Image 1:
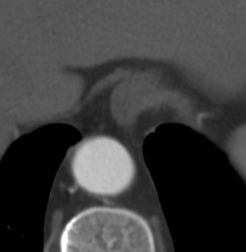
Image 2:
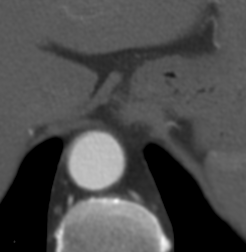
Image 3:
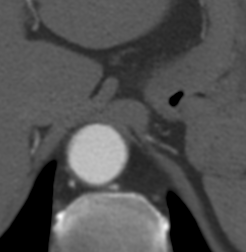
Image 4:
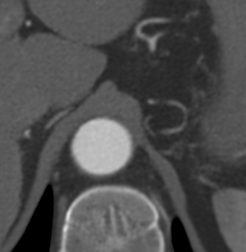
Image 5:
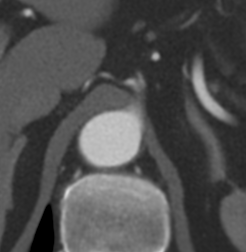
Axial CT angiography series of the aorta from top to bottom.
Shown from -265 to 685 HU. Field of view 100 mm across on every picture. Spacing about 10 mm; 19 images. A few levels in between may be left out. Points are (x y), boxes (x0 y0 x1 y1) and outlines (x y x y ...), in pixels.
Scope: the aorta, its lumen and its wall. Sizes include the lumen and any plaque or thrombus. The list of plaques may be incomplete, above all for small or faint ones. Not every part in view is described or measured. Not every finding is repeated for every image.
Image 3. Aorta outline (88 125 111 127 126 148 123 166 116 175 103 183 84 180 69 165 71 142): not aneurysmal, dissected or narrowed, 24 x 23 mm.
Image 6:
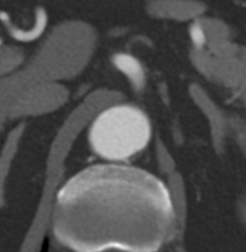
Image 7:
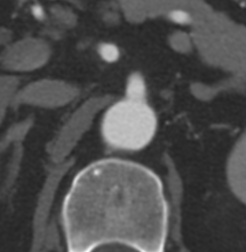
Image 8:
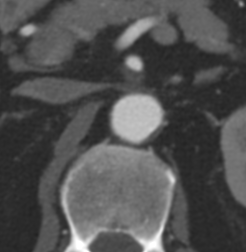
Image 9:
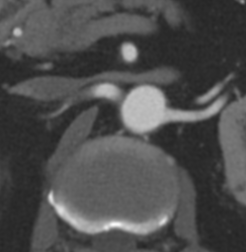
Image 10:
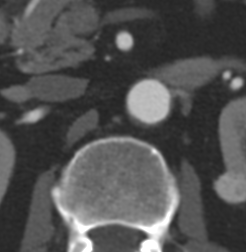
Image 6. Aorta outline (112 107 132 107 146 117 149 125 146 143 125 159 108 159 99 154 91 142 94 122 102 112): single lumen, without aneurysm or stenosis, 25 x 21 mm.
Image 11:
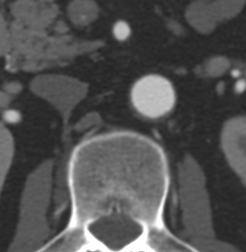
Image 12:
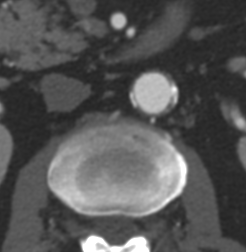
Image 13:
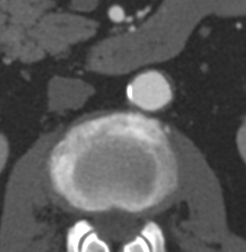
Image 13. Abdominal aorta outline (143 68 162 69 174 83 174 96 157 113 146 113 134 108 127 98 127 81): single lumen, without aneurysm or stenosis, diameter about 19 mm. Contrast-filled lumen: (152 92). Wall calcification: (129 92), on the right side.
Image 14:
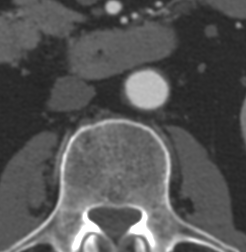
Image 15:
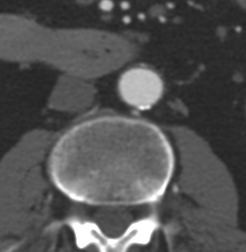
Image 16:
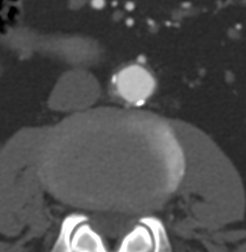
Image 14. Abdominal aorta outline (139 71 154 71 165 82 167 94 161 104 149 109 132 109 122 99 122 83 132 73): single lumen, without aneurysm or stenosis, 19 x 16 mm. Non-calcified wall material: (125 98), along the right posterior wall.
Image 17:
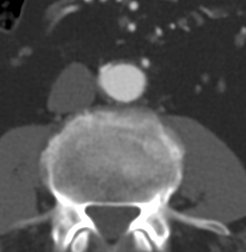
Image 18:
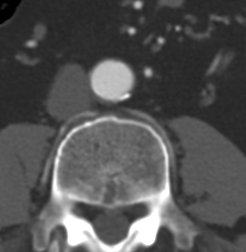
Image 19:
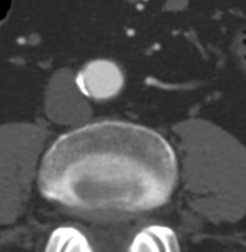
Image 18. Abdominal aorta outline (104 61 123 63 131 71 131 86 123 99 103 98 92 89 92 71): not aneurysmal, dissected or narrowed, 17 x 16 mm. Wall calcification: (126 95), along the left posterior wall.
Summary:
No aneurysm, dissection or stenosis on these images. Atherosclerosis, with calcified plaque and non-calcified plaque or thrombus.